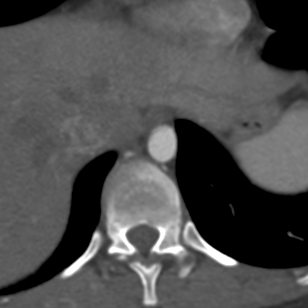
Axial CT angiogram image of the aorta.
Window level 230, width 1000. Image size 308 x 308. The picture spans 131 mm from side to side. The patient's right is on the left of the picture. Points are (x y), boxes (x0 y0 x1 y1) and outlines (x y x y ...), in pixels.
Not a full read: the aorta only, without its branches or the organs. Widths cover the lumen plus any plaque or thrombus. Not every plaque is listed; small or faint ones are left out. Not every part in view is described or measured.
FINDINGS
Aorta (149 126 175 160): unremarkable, short axis about 12 mm (oblique cut). Contrast-filled lumen: about 420 HU.
IMPRESSION
Normal aorta here.